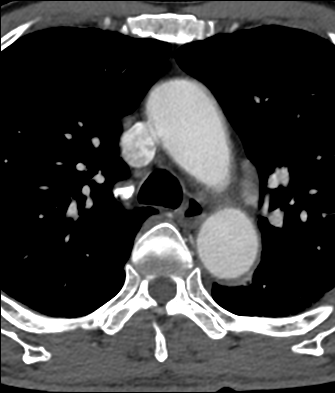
Axial CT angiogram image of the chest.
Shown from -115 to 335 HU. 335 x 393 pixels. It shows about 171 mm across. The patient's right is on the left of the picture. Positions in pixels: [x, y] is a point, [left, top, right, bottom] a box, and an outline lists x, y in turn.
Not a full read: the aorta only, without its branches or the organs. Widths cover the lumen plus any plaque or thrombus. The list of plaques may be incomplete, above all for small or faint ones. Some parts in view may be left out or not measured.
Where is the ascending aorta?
[147, 80, 230, 190].
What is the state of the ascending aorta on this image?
No dissection or stenosis seen; the true width is hard to judge on this cut.
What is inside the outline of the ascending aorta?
Contrast-filled lumen: about 240 HU.
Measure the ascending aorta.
Cut lengthwise, about 34 mm wide.
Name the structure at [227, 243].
Contrast-filled lumen of the descending aorta.
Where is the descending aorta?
[197, 207, 257, 278].
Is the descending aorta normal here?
Mild dilatation; no dissection or stenosis.
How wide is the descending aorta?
Short axis about 31 mm (oblique cut).
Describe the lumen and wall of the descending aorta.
Contrast-filled lumen: about 210 HU.